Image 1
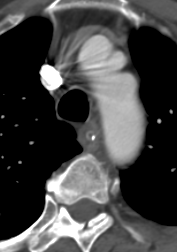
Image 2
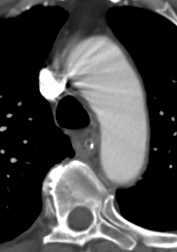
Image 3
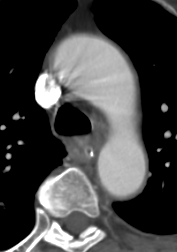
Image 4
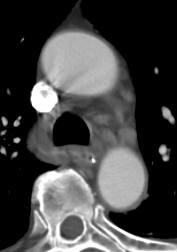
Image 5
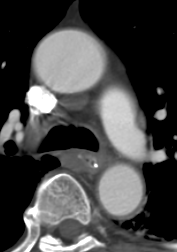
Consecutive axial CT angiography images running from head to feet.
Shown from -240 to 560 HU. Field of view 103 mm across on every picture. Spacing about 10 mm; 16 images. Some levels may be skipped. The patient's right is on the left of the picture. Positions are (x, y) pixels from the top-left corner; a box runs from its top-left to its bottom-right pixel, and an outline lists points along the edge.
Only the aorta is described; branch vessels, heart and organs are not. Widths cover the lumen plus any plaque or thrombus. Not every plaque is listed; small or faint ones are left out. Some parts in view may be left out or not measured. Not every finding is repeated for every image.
Image 4. Ascending aorta (42, 32)-(115, 94): borderline calibre; not dissected or narrowed, short axis about 35 mm (oblique cut). Descending thoracic aorta (99, 148)-(144, 207): not aneurysmal, dissected or narrowed, short axis about 27 mm (oblique cut).
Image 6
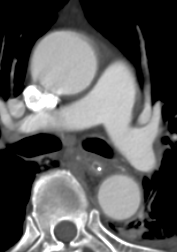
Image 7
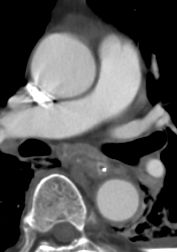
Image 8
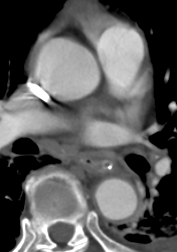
Image 7. Ascending aorta (32, 33)-(94, 97): slightly wide (borderline), with no dissection or stenosis, about 37 mm across. Descending thoracic aorta (97, 180)-(137, 220): not aneurysmal, dissected or narrowed, measuring 25 by 24 mm.
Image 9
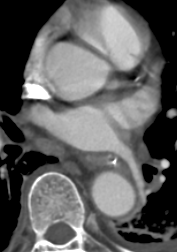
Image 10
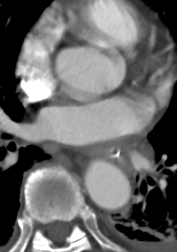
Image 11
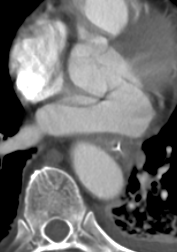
Image 11. Descending thoracic aorta (74, 144)-(122, 197): no aneurysm, dissection or stenosis, about 22 mm wide, cut at a slant.
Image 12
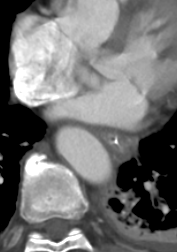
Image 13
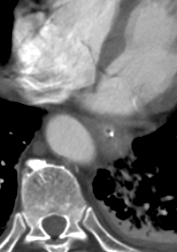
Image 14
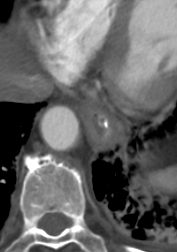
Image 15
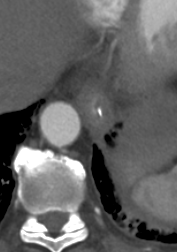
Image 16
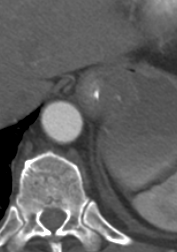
Image 12. Descending thoracic aorta (57, 128)-(109, 181): single lumen, without aneurysm or stenosis, cut lengthwise, about 21 mm wide.
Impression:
Borderline calibre of the ascending aorta, seen from images 4 to 8. No dissection or stenosis on these images.